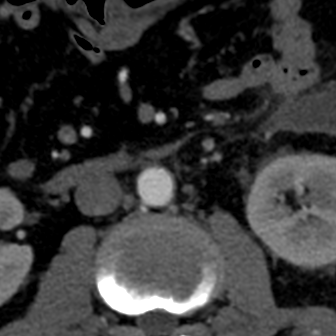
CT angiography of the abdomen, axial slice.
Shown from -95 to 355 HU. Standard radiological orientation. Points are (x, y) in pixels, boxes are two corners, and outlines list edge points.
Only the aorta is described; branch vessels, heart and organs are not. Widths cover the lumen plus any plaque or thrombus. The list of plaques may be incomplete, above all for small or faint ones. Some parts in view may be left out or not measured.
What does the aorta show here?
Abdominal aorta outline (149, 169) (162, 169) (173, 178) (169, 196) (161, 204) (146, 202) (140, 194) (138, 182): not aneurysmal, dissected or narrowed. Patent lumen: about 210 HU.